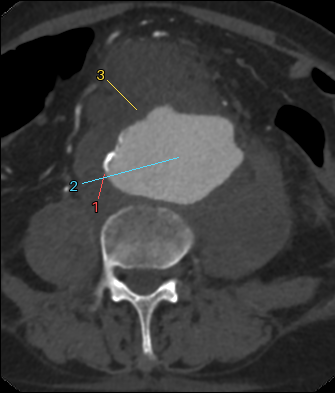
Axial CT angiogram image of the abdomen.
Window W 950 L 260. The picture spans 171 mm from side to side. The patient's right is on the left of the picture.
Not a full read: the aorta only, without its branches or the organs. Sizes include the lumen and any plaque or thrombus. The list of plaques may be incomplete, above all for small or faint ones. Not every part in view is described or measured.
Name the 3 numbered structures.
1. Wall calcification in the abdominal aorta.
2. Lumen of the abdominal aorta.
3. Non-calcified plaque or thrombus in the abdominal aorta.
Aneurysm of the abdominal aorta. Calcified plaque and non-calcified plaque or thrombus.